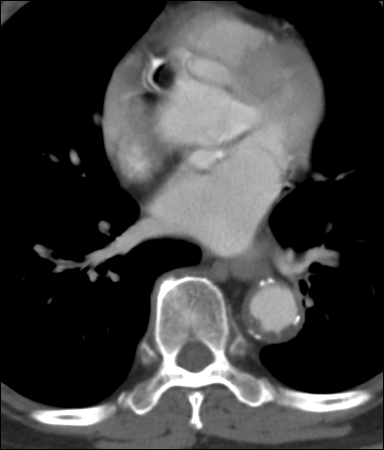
Transverse CT angiography image through the chest.
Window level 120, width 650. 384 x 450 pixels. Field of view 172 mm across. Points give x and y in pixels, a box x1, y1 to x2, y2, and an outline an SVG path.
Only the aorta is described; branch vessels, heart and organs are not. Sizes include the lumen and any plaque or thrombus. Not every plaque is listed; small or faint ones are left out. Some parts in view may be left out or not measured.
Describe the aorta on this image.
Descending aorta x1=245 y1=281 x2=302 y2=339: single lumen, without aneurysm or stenosis, diameter about 26 mm. Lumen: outline M264 282H269L271 287L278 286L290 291L296 308L294 322L278 330L266 329L261 320L254 315L251 303L261 291Z. Non-calcified plaque or thrombus: outline M257 286L260 287V291L249 304L252 315L260 320L266 330L275 332L288 324H296V319H300L298 327L289 336L281 339L261 338L246 321V299Z, on the right posterior side; outline M291 289L299 296L302 311H297Z, on the left anterior side. Calcified plaque: (x=297, y=317), along the left wall.